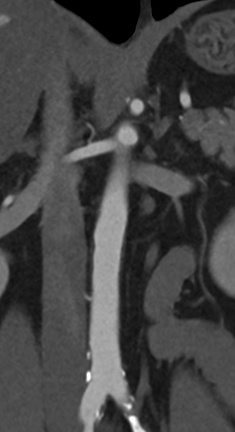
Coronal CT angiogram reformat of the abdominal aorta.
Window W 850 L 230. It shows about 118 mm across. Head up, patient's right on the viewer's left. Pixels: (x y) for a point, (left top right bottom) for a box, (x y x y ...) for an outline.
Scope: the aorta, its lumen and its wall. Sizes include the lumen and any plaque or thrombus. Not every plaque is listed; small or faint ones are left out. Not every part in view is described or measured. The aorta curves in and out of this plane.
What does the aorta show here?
Abdominal aorta (84 172 127 394): not aneurysmal, dissected or narrowed, greatest width here about 17 mm. Calcified plaque: (88 375).